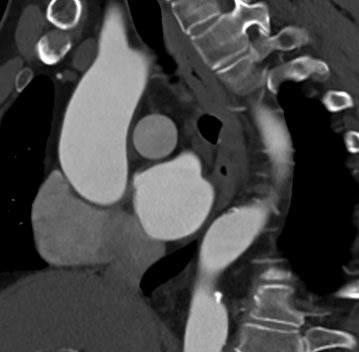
CT angiography, oblique sagittal view along the aortic arch.
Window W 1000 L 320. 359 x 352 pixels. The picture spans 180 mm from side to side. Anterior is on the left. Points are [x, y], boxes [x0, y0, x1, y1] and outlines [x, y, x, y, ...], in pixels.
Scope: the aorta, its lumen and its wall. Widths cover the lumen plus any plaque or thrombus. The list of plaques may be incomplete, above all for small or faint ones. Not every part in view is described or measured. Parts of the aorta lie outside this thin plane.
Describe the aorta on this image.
Ascending aorta outline [115, 44, 126, 44, 128, 49, 139, 54, 145, 63, 144, 85, 126, 127, 125, 186, 121, 192, 79, 192, 63, 169, 60, 159, 63, 124, 68, 106, 79, 83, 100, 52]: single lumen, without aneurysm or stenosis, up to about 32 mm wide on this picture.
Descending thoracic aorta outline [262, 113, 271, 116, 278, 125, 281, 125, 286, 136, 285, 157, 281, 159, 281, 163, 269, 151, 262, 120, 259, 119]: single lumen, without aneurysm or stenosis, cut off-center by this plane.
Aorta from the descending thoracic part to the diaphragm outline [262, 204, 264, 217, 251, 241, 210, 275, 209, 281, 204, 276, 211, 293, 217, 292, 214, 286, 224, 288, 217, 292, 223, 294, 219, 302, 226, 313, 225, 343, 219, 351, 185, 351, 194, 294, 204, 284, 201, 251, 207, 232, 230, 209]: no aneurysm, dissection or stenosis, greatest width here about 20 mm. Wall calcification: [218, 295].